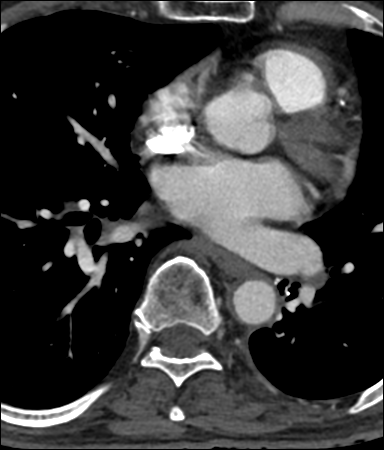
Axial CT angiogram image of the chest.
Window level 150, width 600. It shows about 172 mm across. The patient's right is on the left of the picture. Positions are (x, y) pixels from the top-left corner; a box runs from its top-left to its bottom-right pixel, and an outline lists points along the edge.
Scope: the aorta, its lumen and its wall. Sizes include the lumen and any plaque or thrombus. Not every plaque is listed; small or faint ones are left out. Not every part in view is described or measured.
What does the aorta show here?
[{"segment": "descending thoracic aorta", "location": "(230, 281)-(273, 321)", "finding": "not aneurysmal, dissected or narrowed", "size": "measuring 20 by 18 mm"}]